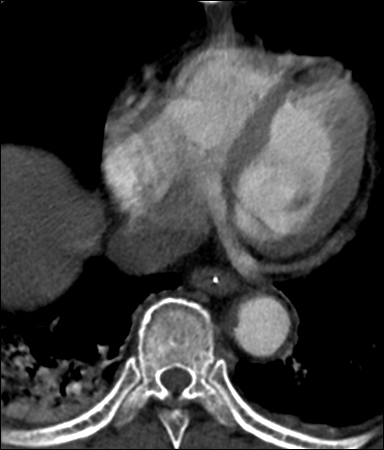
CT angiography of the chest, axial slice.
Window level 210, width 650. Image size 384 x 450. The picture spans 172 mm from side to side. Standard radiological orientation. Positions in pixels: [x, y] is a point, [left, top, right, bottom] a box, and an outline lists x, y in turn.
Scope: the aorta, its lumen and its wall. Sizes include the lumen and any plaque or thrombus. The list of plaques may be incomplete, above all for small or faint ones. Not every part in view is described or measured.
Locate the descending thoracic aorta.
Outline [255, 291, 270, 291, 286, 299, 296, 317, 296, 332, 291, 343, 275, 356, 251, 356, 240, 350, 231, 336, 230, 316, 234, 306, 244, 296].
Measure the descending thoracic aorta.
30 x 30 mm.
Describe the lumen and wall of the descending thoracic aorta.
Patent lumen: outline [263, 297, 275, 300, 281, 306, 288, 319, 288, 325, 284, 338, 274, 351, 268, 354, 255, 354, 246, 350, 237, 339, 236, 328, 240, 321, 239, 312, 242, 305], about 310 HU. Non-calcified wall material: [289, 337], along the left posterior wall.
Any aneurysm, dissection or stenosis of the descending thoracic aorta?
Not aneurysmal, dissected or narrowed.